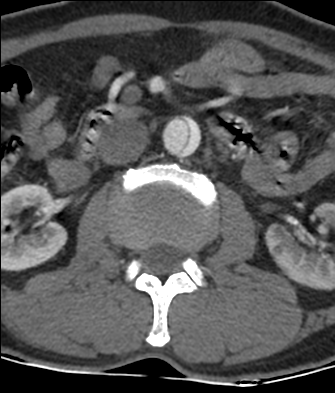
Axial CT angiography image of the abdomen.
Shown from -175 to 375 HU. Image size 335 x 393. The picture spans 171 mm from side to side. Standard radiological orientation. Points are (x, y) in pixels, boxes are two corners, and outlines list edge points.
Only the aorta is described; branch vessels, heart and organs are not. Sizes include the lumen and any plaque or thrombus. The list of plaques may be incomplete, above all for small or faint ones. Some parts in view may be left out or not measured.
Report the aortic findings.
Abdominal aorta outline (181, 118) (191, 119) (199, 131) (198, 144) (192, 152) (186, 155) (177, 154) (165, 146) (165, 130) (171, 121): dissection, with two lumens, diameter about 19 mm. True lumen: (176, 135), on the right side, near 220 HU. False lumen: (194, 138), along the left wall, about 260 HU.